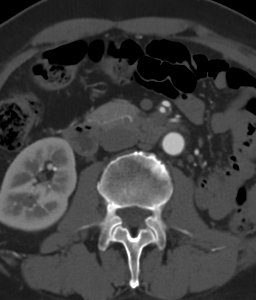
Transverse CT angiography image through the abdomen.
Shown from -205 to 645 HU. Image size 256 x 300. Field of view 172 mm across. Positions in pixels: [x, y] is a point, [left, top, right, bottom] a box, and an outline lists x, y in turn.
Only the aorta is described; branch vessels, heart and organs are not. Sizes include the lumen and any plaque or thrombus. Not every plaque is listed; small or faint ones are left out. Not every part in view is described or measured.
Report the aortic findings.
Abdominal aorta: outline [171, 132, 178, 133, 183, 139, 183, 148, 177, 154, 166, 152, 162, 145, 164, 137]
- finding: unremarkable
- size: about 15 mm across
- patent lumen: near 410 HU